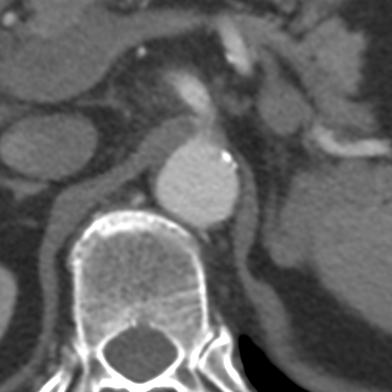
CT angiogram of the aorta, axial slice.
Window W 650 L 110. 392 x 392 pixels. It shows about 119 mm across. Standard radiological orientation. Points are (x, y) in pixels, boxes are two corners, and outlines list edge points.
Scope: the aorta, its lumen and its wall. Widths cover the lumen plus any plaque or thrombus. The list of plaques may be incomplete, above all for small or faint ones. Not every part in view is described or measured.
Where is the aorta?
Outline (180, 134) (207, 137) (232, 155) (238, 193) (232, 210) (222, 220) (207, 226) (195, 226) (169, 211) (157, 197) (153, 184) (151, 163) (155, 153).
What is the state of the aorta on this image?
Single lumen, without aneurysm or stenosis.
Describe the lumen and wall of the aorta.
Lumen: near 230 HU. Non-calcified wall material: outline (180, 134) (186, 136) (185, 142) (172, 150) (153, 178) (151, 164) (155, 153), along the right anterior wall. Calcified plaque: (226, 157), along the left anterior wall.
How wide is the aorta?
About 27 mm across.